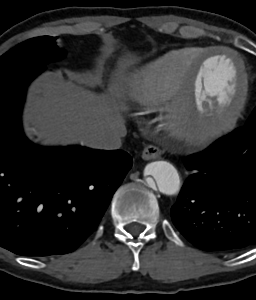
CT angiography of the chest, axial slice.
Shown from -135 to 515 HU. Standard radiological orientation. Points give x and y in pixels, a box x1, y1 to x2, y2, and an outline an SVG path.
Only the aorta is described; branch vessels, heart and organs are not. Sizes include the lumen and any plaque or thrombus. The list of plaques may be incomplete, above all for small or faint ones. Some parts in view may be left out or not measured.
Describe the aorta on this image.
Descending thoracic aorta outline M161 160L171 164L178 173L181 183L175 194L157 192L150 187L144 179V169L146 165L151 162Z: dissection. True lumen: outline M147 164L148 174L155 190L150 187L144 179V169Z, along the right wall, about 310 HU. False lumen: (x=165, y=177), about 300 HU.